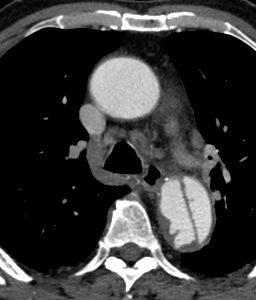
Axial CT angiogram image of the chest.
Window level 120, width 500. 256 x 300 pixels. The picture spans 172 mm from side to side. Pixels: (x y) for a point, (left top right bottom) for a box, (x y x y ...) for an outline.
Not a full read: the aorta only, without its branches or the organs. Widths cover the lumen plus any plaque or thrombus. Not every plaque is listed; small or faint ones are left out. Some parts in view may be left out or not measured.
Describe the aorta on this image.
Ascending aorta: outline (113 58 131 58 137 60 143 63 155 77 158 85 158 96 154 105 146 113 135 117 125 118 113 116 97 106 91 91 91 79 100 65)
- finding: mild dilatation
- size: diameter about 43 mm
- lumen: about 260 HU
Descending thoracic aorta: outline (184 177 195 180 205 190 210 204 211 222 208 233 201 241 193 240 189 243 177 245 170 232 171 222 161 211 161 188 167 178 180 180)
- finding: dissection, with two lumens
- size: about 33 mm wide, cut at a slant
- true lumen: (173 194), on the right anterior side, about 260 HU
- false lumen: (197 187), on the left anterior side; (201 227), on the left posterior side; (201 237), on the left posterior side
The ascending aorta is spared here and on the rest of the scan: Stanford type B.